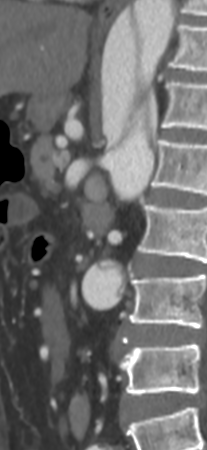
CT angiography of the abdomen, sagittal view.
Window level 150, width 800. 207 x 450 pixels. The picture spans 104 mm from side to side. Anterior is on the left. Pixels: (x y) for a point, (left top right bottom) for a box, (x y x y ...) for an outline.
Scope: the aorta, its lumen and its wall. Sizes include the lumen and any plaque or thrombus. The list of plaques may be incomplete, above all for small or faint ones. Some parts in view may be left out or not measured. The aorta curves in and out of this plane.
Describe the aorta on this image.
Aorta from the descending thoracic part to the diaphragm outline (137 0 171 0 173 22 151 78 156 84 150 88 160 91 153 96 156 128 152 171 138 194 121 197 110 171 101 164 108 142 103 131 102 63 111 28 118 16): dissection, greatest width here about 28 mm. True lumen: outline (138 120 141 120 143 124 148 147 152 151 152 171 147 183 138 194 134 197 121 197 113 184 110 171 101 164 101 160 109 150 119 148 129 133 139 132 139 128 134 126); outline (137 0 170 0 172 6 173 22 169 37 152 74 149 73 149 46 142 43 142 21 138 21 135 17 134 3). False lumen: outline (117 20 121 23 132 24 136 39 134 41 137 61 140 59 141 46 148 47 149 82 142 82 139 77 136 78 133 106 127 121 123 124 121 136 118 142 109 144 103 131 102 63 107 38); (139 26); outline (151 96 156 106 155 117 150 117 148 114).
Abdominal aorta outline (103 261 109 261 116 267 121 276 119 286 122 289 118 294 117 302 110 307 93 307 83 294 84 276 91 266): part of a dissection that this cut does not show well, greatest width here about 18 mm. True lumen: (106 263). False lumen: (100 288), near 350 HU.